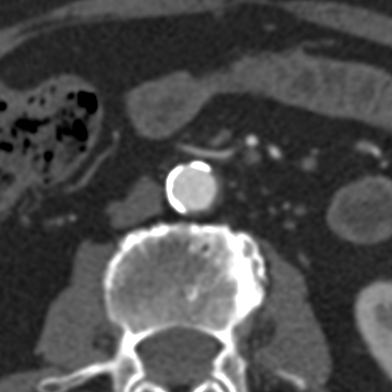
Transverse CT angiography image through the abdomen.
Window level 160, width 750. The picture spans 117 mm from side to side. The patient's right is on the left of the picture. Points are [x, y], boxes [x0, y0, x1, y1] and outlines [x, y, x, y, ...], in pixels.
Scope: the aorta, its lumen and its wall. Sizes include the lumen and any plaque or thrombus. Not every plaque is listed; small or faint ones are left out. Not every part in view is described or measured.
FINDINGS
Abdominal aorta [167, 161, 215, 214]: single lumen, without aneurysm or stenosis, diameter about 15 mm. Contrast-filled lumen: outline [187, 170, 215, 179, 215, 195, 205, 209, 192, 209, 176, 191, 176, 181]. Wall calcification: [172, 175], on the right anterior side.
Impression:
No aneurysm, dissection or stenosis here. Atherosclerosis, with calcified plaque.